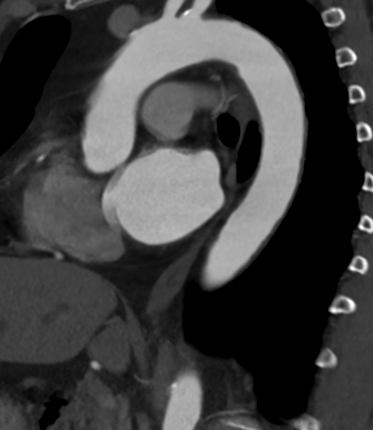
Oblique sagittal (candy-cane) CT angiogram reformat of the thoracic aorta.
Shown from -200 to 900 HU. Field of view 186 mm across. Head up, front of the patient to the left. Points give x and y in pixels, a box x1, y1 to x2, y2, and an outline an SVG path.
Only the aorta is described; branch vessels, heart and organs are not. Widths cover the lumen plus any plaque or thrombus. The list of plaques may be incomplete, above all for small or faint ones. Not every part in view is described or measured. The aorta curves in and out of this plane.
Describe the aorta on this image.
Aorta from the ascending part to the descending thoracic part x1=82 y1=8 x2=303 y2=285: not aneurysmal, dissected or narrowed, up to about 26 mm wide on this picture. Calcified plaque: (x=186, y=13).
Aorta outline M188 372L195 374L201 389L199 418L193 429H162L169 402V398L165 395L168 388L181 374Z: single lumen, without aneurysm or stenosis, up to about 16 mm wide on this picture.